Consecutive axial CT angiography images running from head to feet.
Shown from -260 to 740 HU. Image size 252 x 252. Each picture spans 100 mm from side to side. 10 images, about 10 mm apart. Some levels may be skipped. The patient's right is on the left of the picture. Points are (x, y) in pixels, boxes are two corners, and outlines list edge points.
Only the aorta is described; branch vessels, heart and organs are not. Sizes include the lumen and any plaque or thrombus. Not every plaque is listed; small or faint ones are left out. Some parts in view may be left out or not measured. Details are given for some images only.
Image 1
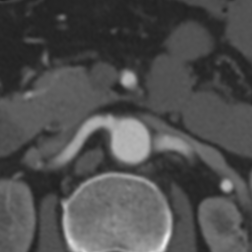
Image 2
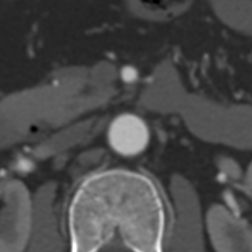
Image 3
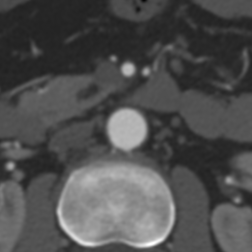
Image 2. Abdominal aorta (110, 114)-(146, 154): single lumen, without aneurysm or stenosis, measuring 16 by 15 mm.
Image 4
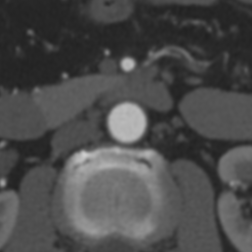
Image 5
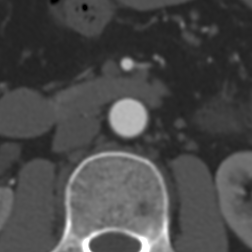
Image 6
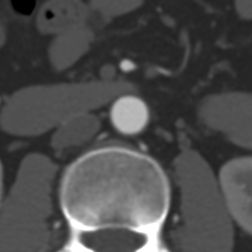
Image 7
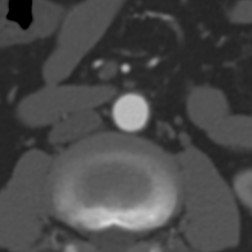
Image 5. Abdominal aorta (110, 99)-(146, 135): no aneurysm, dissection or stenosis, diameter about 15 mm.
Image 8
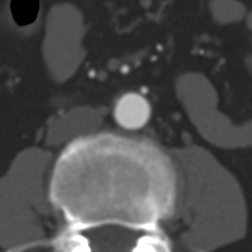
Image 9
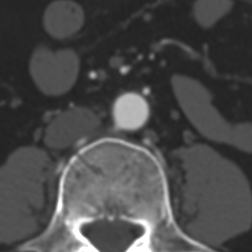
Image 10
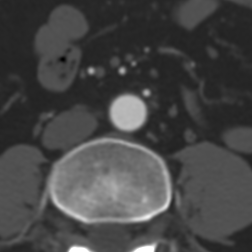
Image 8. Abdominal aorta (112, 94)-(148, 128): no aneurysm, dissection or stenosis, about 15 mm across.
Impression:
No aneurysm, dissection or stenosis on these images.